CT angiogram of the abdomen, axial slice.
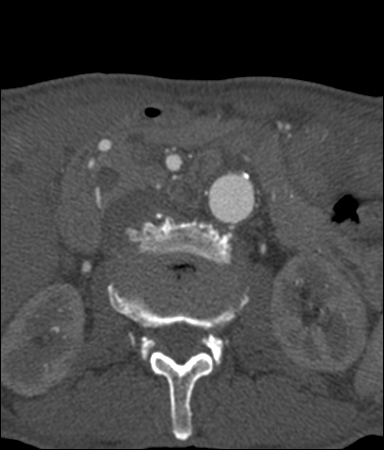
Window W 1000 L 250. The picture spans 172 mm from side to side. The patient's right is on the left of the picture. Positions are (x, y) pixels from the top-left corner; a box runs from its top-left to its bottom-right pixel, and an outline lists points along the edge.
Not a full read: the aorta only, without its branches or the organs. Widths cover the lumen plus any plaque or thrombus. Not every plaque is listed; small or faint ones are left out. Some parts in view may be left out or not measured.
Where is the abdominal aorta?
(207, 173)-(258, 222).
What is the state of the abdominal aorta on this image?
No aneurysm, dissection or stenosis.
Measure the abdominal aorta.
Diameter about 22 mm.
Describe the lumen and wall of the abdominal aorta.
Contrast-filled lumen: near 410 HU. Wall calcification: (246, 176), along the left anterior wall.